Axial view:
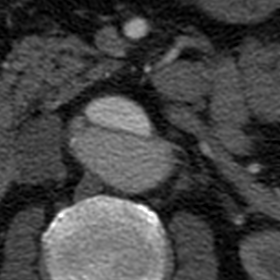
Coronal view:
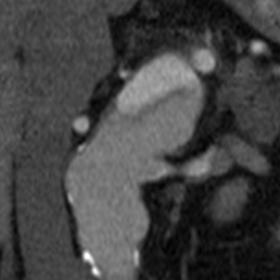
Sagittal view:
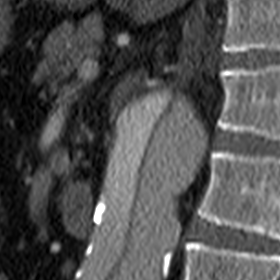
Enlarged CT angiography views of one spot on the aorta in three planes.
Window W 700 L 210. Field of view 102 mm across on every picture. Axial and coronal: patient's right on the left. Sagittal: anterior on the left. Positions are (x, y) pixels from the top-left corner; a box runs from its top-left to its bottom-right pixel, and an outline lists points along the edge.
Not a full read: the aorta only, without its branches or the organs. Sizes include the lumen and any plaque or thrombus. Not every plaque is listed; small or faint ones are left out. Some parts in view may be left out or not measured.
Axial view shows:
Abdominal aorta outline (106, 95) (130, 98) (176, 146) (176, 165) (161, 185) (146, 191) (115, 189) (102, 183) (73, 154) (69, 146) (69, 128) (76, 112) (88, 100): dissection, with two lumens, about 30 mm wide, cut at a slant. True lumen: outline (105, 96) (118, 96) (140, 107) (149, 121) (150, 135) (138, 137) (134, 132) (93, 123) (87, 117) (85, 108) (93, 100), on the anterior side. False lumen: outline (89, 128) (120, 133) (122, 138) (137, 137) (141, 143) (166, 142) (169, 152) (161, 163) (170, 169) (155, 178) (152, 187) (140, 191) (128, 182) (131, 176) (118, 185) (109, 183) (77, 155) (82, 150) (76, 147) (76, 134), on the posterior side, about 190 HU. Non-calcified wall material: (87, 123), on the right anterior side; (157, 133), on the left side; (173, 162), on the left side.
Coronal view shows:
Abdominal aorta outline (179, 42) (207, 43) (215, 53) (215, 75) (201, 77) (208, 99) (191, 140) (171, 156) (166, 175) (140, 190) (149, 217) (145, 267) (138, 269) (145, 273) (142, 279) (93, 279) (77, 246) (63, 185) (68, 156) (101, 123) (106, 110) (101, 101) (112, 97) (129, 73): dissected, with a true and a false lumen, up to about 31 mm wide on this picture. True lumen: (141, 92). False lumen: (96, 223), near 190 HU. Non-calcified wall material: (111, 105); (185, 54). Calcified plaque: (87, 256); (95, 271).
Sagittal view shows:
Abdominal aorta outline (159, 82) (185, 83) (177, 87) (188, 99) (196, 100) (194, 108) (208, 133) (208, 153) (196, 164) (199, 176) (190, 190) (179, 195) (181, 234) (168, 275) (166, 279) (72, 279) (81, 254) (89, 247) (107, 147) (116, 139) (118, 117) (114, 114) (148, 89) (160, 89): dissection, up to about 32 mm wide on this picture. True lumen: (131, 139). False lumen: (143, 262), near 190 HU. Non-calcified wall material: (173, 88); (192, 102). Calcified plaque: (89, 250); (97, 218); (167, 259).
Impression:
Dissection of the abdominal aorta. Calcified plaque.